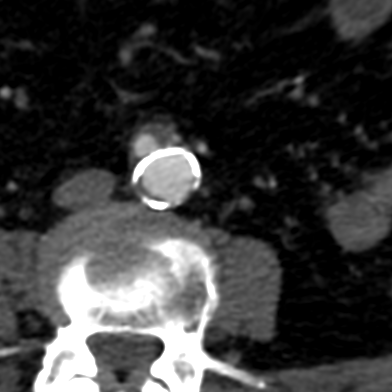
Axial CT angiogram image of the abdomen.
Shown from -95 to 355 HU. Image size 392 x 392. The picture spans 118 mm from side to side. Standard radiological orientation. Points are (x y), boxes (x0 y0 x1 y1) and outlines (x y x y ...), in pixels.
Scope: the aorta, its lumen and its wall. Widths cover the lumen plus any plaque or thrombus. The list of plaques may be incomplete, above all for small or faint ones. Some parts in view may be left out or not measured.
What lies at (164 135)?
Non-calcified wall material in the abdominal aorta.
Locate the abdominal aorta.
Outline (148 125 171 127 198 163 198 184 178 204 162 209 148 206 135 186 133 141).
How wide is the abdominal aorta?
Measuring 26 by 19 mm.
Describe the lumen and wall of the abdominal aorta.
True lumen: (169 183), on the posterior side, near 220 HU. False lumen: outline (142 134 149 134 158 145 145 156 135 152 135 143), on the right anterior side, about 200 HU. Non-calcified wall material: (164 135), on the anterior side, near 40 HU. Wall calcification: (139 169); (159 205), along the posterior wall.
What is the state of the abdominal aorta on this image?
Dissection, with two lumens.